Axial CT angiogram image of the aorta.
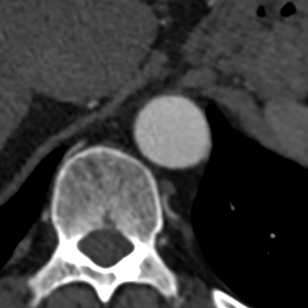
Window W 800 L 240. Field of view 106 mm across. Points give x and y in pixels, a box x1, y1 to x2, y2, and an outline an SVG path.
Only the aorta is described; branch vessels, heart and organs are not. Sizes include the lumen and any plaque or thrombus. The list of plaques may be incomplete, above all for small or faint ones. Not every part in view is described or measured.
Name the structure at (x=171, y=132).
Patent lumen of the aorta.
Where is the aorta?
x1=135 y1=97 x2=207 y2=167.
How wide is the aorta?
About 25 mm across.
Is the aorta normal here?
Normal.
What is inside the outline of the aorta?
Patent lumen: about 340 HU.